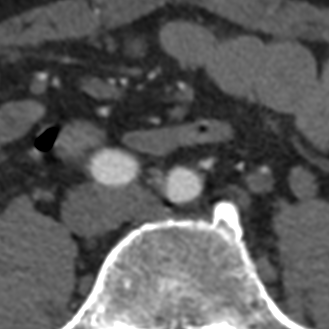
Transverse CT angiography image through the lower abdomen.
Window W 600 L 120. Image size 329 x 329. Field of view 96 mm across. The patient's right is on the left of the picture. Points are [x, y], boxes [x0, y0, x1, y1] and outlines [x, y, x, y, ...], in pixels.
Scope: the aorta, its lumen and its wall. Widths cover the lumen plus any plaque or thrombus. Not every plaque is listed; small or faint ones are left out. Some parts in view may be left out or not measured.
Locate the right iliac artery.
[91, 152, 134, 183].
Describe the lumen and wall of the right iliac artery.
Contrast-filled lumen: near 250 HU.
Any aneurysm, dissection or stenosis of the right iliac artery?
Single lumen, without aneurysm or stenosis.
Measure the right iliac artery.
About 9 mm wide, cut at a slant.
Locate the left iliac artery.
[167, 170, 199, 199].
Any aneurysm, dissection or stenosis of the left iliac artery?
No aneurysm, dissection or stenosis.
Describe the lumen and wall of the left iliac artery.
Contrast-filled lumen: about 250 HU.
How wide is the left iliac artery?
Short axis about 9 mm (oblique cut).